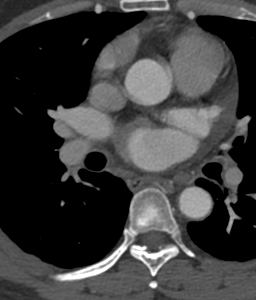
CT angiography of the chest, axial slice.
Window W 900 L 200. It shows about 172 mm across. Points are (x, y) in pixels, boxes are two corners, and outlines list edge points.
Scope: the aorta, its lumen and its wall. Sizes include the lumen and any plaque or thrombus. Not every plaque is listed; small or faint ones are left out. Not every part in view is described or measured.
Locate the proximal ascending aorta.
(126, 60)-(169, 103).
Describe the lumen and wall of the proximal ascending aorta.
Contrast-filled lumen: about 310 HU.
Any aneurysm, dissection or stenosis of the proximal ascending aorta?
Not aneurysmal, dissected or narrowed.
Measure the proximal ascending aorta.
31 x 27 mm.
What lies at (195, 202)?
Contrast-filled lumen of the descending aorta.
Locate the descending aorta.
(179, 187)-(211, 218).
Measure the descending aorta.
About 22 mm across.
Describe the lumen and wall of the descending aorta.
Contrast-filled lumen: near 340 HU.
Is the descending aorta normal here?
Normal.